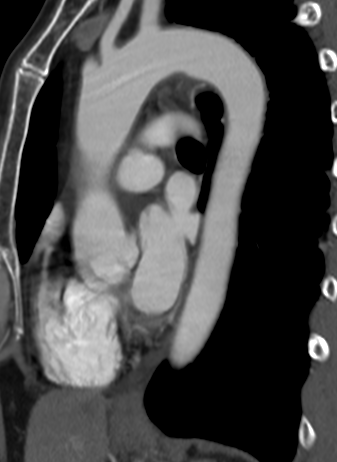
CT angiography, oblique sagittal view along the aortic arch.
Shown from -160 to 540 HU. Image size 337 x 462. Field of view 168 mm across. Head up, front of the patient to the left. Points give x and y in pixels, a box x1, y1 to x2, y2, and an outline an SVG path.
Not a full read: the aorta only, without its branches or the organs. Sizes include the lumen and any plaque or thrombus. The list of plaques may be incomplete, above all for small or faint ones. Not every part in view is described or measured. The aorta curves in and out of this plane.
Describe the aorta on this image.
Aorta from the ascending part to the descending thoracic part outline M153 23L225 36L252 59L265 94L263 124L238 197L223 300L202 346L180 367L172 362V334L193 278L227 132L221 122L224 99L210 83L174 73L143 102L109 171L107 195L86 190L74 172L84 63Z: no aneurysm, dissection or stenosis, greatest width here about 33 mm.